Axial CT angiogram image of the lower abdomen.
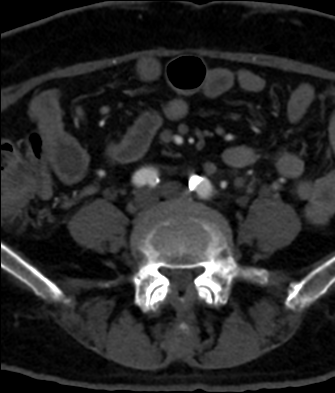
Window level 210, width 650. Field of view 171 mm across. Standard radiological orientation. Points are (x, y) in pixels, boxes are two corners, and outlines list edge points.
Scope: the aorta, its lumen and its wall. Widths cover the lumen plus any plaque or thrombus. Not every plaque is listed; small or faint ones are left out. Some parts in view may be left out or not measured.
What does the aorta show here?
Left iliac artery outline (193, 174) (207, 179) (209, 188) (205, 194) (193, 192) (189, 188) (189, 179): single lumen, without aneurysm or stenosis, about 10 mm wide, cut at a slant. Patent lumen: outline (204, 179) (209, 183) (209, 188) (205, 194) (199, 194) (195, 186). Calcified plaque: (192, 182), along the right anterior wall.